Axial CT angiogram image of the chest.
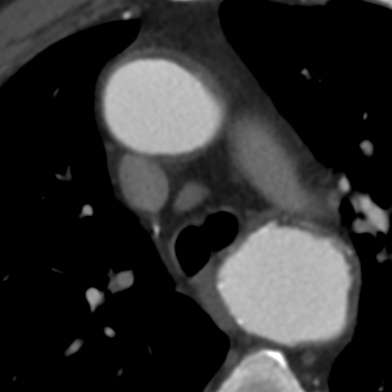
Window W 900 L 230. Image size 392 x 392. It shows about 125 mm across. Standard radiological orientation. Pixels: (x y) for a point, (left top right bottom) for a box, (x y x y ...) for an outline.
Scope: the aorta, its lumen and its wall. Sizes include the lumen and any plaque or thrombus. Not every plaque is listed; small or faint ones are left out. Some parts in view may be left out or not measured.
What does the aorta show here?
[{"segment": "ascending aorta", "location": "(105 61 218 151)", "finding": "single lumen, without aneurysm or stenosis", "size": "about 29 mm wide, cut at a slant", "patent lumen": "near 430 HU"},
{"segment": "descending thoracic aorta", "location": "(216 221 348 342)", "finding": "aneurysmal dilatation", "size": "short axis about 39 mm (oblique cut)"}]